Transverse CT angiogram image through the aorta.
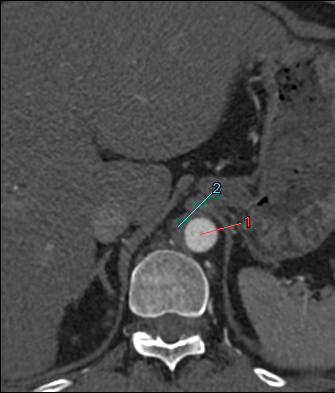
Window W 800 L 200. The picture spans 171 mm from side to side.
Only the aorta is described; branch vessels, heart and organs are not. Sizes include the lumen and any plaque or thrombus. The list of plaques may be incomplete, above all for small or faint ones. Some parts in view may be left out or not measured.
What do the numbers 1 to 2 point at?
1. Lumen of the aorta.
2. Non-calcified wall material in the aorta.
No aneurysm, dissection or stenosis here. Atherosclerosis, with non-calcified plaque or thrombus.